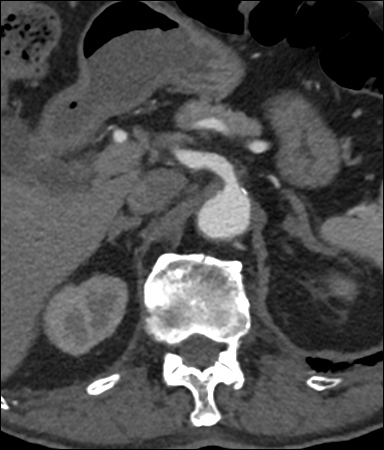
Transverse CT angiography image through the aorta.
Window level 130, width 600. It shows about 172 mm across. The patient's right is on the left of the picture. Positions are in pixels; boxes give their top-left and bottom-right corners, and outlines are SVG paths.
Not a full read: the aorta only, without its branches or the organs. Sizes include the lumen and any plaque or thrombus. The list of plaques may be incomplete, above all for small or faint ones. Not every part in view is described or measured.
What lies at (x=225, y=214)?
Lumen of the aorta.
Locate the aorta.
x1=197 y1=182 x2=249 y2=240.
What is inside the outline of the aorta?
Lumen: about 280 HU.
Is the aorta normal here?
Not aneurysmal, dissected or narrowed.
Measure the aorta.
About 22 mm wide, cut at a slant.